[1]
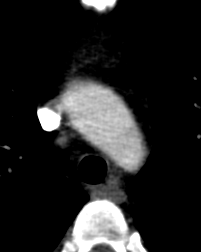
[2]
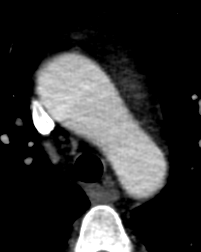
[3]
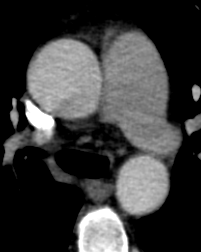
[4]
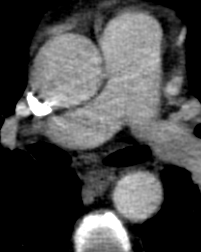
Consecutive axial CT images running from head to feet.
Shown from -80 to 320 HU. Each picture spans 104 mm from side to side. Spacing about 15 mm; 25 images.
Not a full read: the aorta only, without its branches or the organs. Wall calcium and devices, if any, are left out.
Images 1-4 pass through the ascending aorta, aortic arch and descending thoracic aorta.
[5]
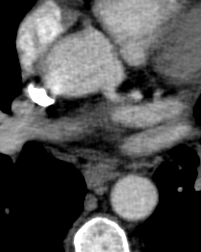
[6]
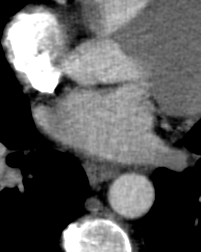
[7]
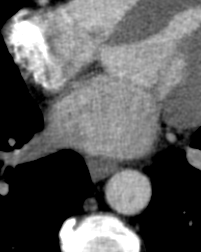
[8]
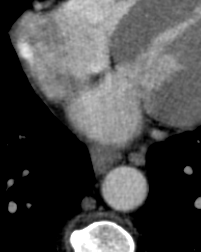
Images 5 to 8: proximal ascending aorta and descending thoracic aorta.
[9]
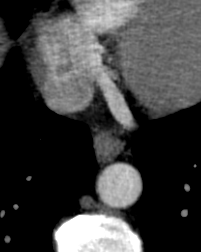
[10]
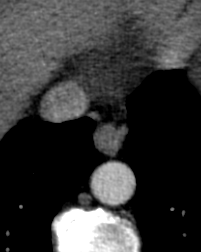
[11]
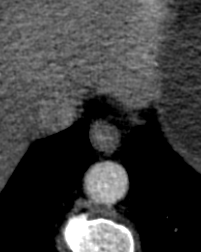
Images 9-11 pass through the descending thoracic aorta.
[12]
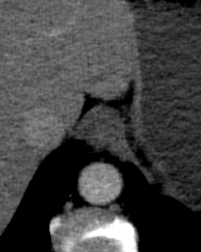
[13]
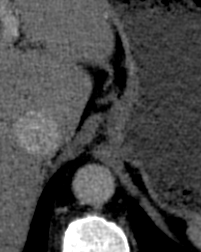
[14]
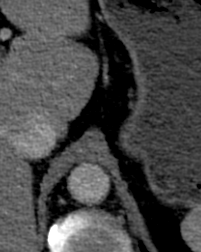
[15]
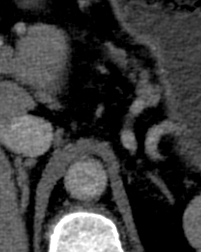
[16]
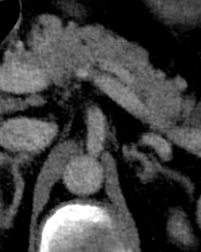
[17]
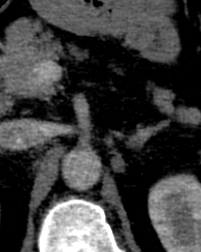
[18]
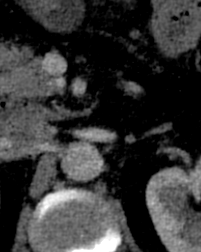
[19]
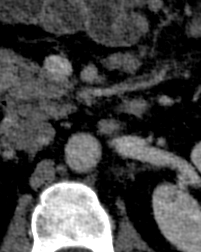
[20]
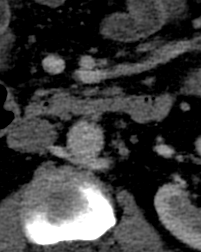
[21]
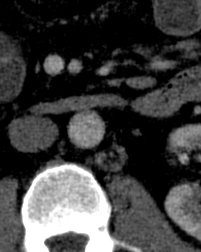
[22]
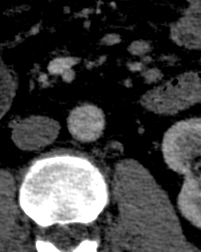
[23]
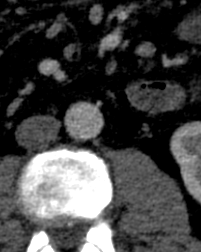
Images 19-23 pass through the abdominal aorta.
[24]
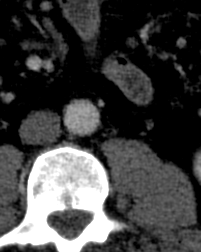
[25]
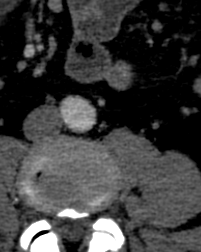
Images 24-25 pass through the abdominal aorta and aortic bifurcation.
IMPRESSION
Contrast-enhanced, arterial phase. The aortic blood measures about 150 HU. Normal aorta; the patient is younger than 30.